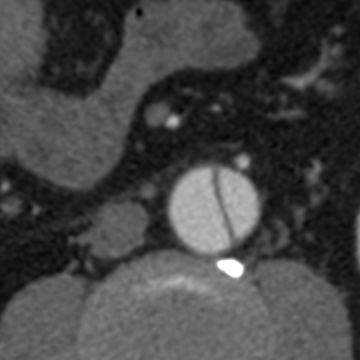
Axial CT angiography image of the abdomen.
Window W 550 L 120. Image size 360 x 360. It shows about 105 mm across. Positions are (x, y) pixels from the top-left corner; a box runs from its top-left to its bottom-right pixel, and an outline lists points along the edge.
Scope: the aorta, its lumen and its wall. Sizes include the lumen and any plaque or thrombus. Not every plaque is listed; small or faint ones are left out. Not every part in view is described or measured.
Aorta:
Abdominal aorta outline (195, 169) (240, 174) (256, 195) (252, 227) (217, 253) (202, 253) (186, 244) (170, 216) (177, 185): dissection, 26 x 24 mm. True lumen: outline (220, 171) (240, 174) (256, 195) (256, 218) (242, 237) (234, 236) (225, 211) (218, 184), along the left wall, about 220 HU. False lumen: outline (195, 169) (210, 169) (215, 198) (229, 232) (230, 242) (217, 253) (202, 253) (186, 244) (170, 216) (177, 185), along the right wall, near 220 HU.
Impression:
Dissection of the abdominal aorta.